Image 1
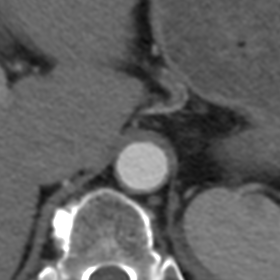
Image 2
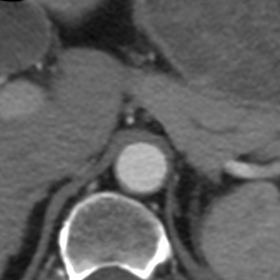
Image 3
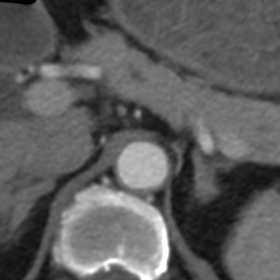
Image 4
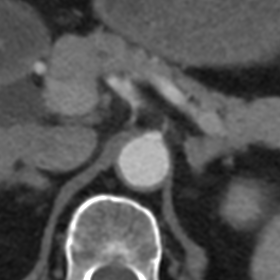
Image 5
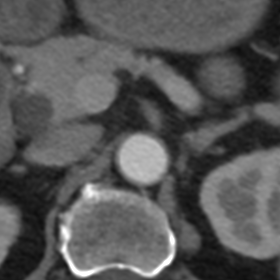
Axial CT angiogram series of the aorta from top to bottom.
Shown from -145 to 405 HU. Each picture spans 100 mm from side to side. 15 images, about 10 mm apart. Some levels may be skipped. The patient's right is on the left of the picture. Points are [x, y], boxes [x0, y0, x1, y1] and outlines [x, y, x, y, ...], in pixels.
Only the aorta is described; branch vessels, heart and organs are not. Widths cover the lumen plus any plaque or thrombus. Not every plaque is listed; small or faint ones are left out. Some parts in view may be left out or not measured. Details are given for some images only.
Image 1. Aorta [118, 144, 164, 188]: no aneurysm, dissection or stenosis, 17 x 16 mm.
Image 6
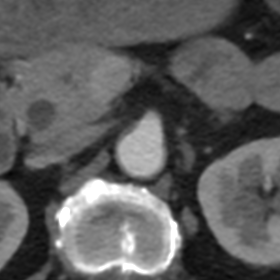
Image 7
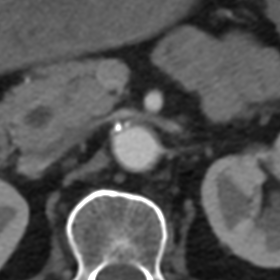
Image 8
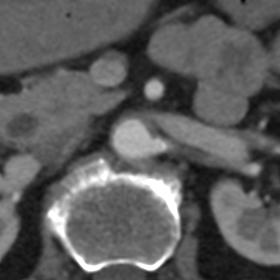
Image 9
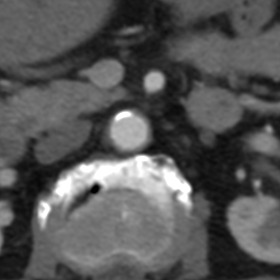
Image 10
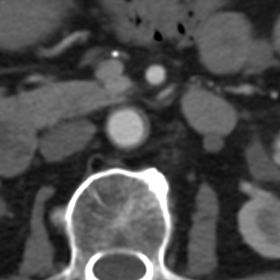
Image 6. Abdominal aorta [120, 131, 161, 175]: no aneurysm, dissection or stenosis, 16 x 15 mm.
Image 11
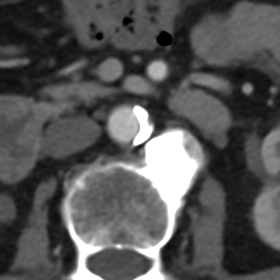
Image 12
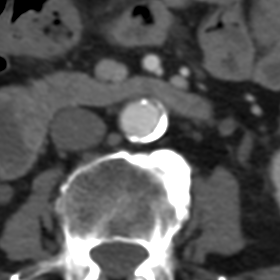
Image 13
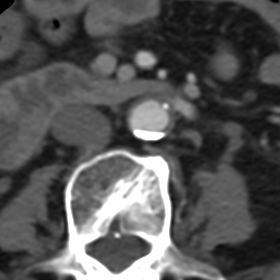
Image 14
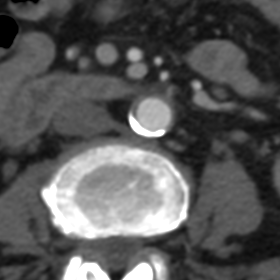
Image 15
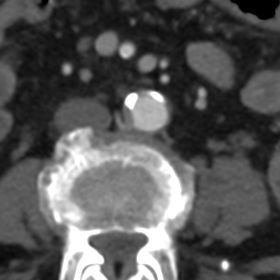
Image 15. Abdominal aorta [126, 91, 164, 130]: single lumen, without aneurysm or stenosis, 15 x 13 mm. Contrast-filled lumen: [153, 116]. Wall calcification: [130, 100], on the right anterior side; [156, 95], along the left anterior wall.
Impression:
No aneurysm, dissection or stenosis on these images. Atherosclerosis, with calcified plaque.